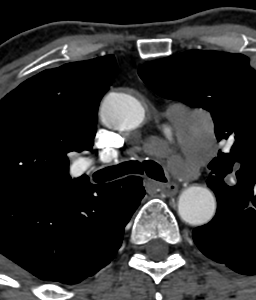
Axial CT angiography image of the chest.
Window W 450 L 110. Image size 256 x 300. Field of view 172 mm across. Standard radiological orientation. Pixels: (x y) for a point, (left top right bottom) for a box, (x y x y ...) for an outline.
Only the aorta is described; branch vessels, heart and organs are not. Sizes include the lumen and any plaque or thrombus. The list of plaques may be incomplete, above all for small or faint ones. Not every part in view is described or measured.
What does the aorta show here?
Ascending aorta (100 88 146 131): not aneurysmal, dissected or narrowed, diameter about 31 mm. Contrast-filled lumen: about 220 HU. Non-calcified plaque or thrombus: outline (117 88 129 88 139 93 145 101 146 108 145 109 141 103 130 94 115 92 113 90), along the left anterior wall, near 50 HU.
Descending thoracic aorta (178 186 214 224): single lumen, without aneurysm or stenosis, 26 x 25 mm.